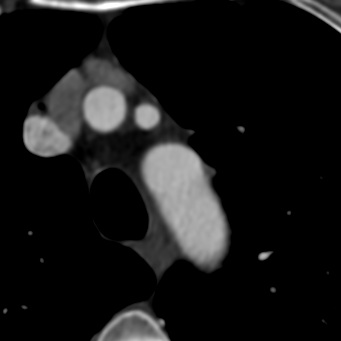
Axial CT angiography image of the upper chest.
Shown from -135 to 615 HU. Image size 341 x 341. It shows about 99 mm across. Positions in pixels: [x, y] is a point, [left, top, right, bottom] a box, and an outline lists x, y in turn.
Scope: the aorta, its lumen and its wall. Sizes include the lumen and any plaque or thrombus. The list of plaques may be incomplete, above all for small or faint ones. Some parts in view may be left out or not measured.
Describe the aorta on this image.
Aortic arch [144, 145, 224, 259]: no aneurysm, dissection or stenosis, cut off-center by this plane.